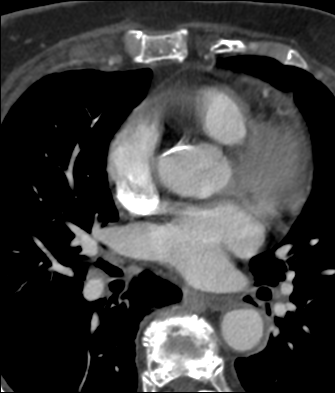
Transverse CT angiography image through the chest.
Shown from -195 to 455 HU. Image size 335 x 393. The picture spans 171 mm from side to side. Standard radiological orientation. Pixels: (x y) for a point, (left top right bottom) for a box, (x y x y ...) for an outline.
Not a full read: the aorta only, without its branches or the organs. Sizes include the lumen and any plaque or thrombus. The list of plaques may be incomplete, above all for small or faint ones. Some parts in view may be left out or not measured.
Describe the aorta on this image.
Descending thoracic aorta: outline (245 308 254 309 260 315 262 334 256 345 250 349 238 350 224 340 221 334 221 323 224 316 231 310)
- finding: no aneurysm, dissection or stenosis
- size: diameter about 22 mm